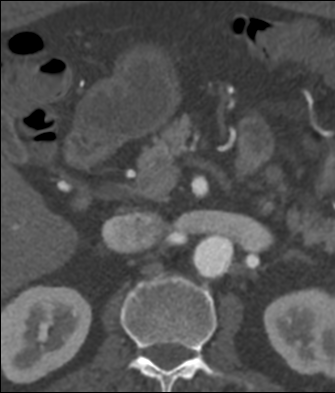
Axial CT angiogram image of the abdomen.
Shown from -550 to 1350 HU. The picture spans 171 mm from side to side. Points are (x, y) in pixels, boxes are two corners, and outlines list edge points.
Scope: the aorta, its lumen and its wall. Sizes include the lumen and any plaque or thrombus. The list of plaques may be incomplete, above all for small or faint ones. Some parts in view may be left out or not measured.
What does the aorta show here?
Abdominal aorta: outline (212, 231) (224, 234) (232, 242) (232, 261) (221, 275) (206, 277) (200, 274) (195, 266) (194, 253) (195, 248)
- finding: single lumen, without aneurysm or stenosis
- size: about 19 mm wide, cut at a slant